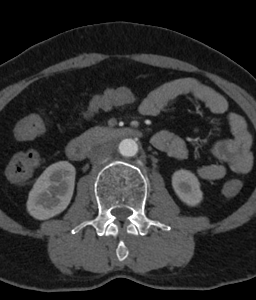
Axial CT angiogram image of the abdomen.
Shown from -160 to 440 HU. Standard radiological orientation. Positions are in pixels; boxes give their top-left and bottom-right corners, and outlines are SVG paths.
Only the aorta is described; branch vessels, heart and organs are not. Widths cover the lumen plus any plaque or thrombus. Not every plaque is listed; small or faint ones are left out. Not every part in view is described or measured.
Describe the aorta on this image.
Abdominal aorta outline M127 138L134 139L137 144V151L131 156L122 155L119 151L120 142Z: no aneurysm, dissection or stenosis.